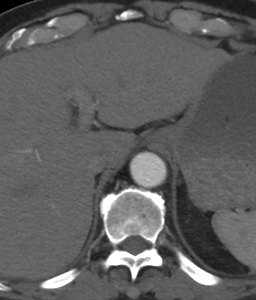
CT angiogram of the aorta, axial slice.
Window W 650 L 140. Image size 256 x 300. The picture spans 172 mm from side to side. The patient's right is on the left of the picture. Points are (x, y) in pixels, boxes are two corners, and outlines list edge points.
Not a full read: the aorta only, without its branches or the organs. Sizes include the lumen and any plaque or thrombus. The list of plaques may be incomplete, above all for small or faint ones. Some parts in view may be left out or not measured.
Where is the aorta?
(131, 153)-(165, 186).
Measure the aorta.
Measuring 24 by 22 mm.
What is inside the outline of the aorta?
Patent lumen: about 260 HU.
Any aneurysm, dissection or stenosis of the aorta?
No aneurysm, dissection or stenosis.